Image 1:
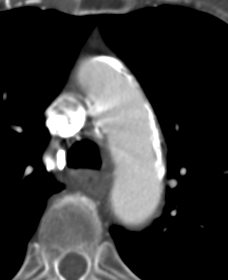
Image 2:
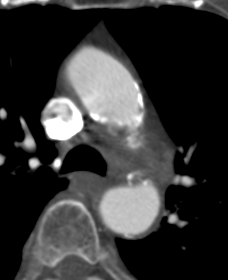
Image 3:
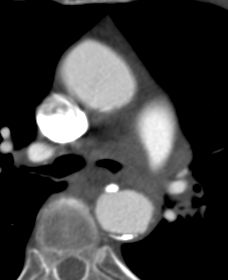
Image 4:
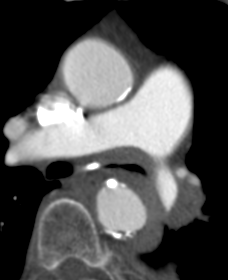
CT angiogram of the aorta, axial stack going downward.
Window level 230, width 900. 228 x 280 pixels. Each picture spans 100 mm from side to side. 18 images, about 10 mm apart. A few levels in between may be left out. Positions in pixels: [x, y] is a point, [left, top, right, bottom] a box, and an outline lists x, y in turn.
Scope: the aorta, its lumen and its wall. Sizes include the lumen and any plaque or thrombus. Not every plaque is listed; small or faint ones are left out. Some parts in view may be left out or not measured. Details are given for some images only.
Image 1. Aortic arch outline [100, 55, 116, 56, 124, 64, 125, 72, 148, 102, 160, 137, 163, 191, 151, 214, 137, 223, 126, 223, 114, 211, 112, 189, 117, 166, 109, 140, 88, 111, 89, 88, 79, 81, 80, 67, 91, 56]: no aneurysm, dissection or stenosis, cut lengthwise, about 23 mm wide. Patent lumen: [134, 198]. Wall calcification: [110, 61]; [129, 78]; [156, 143].
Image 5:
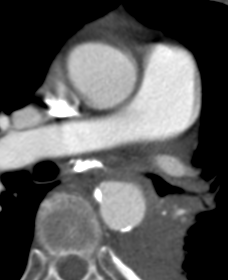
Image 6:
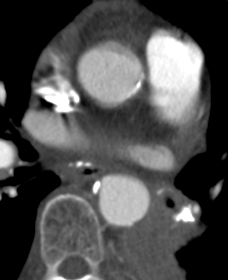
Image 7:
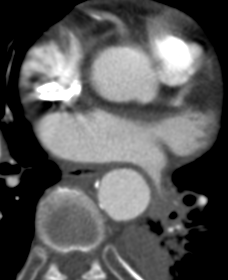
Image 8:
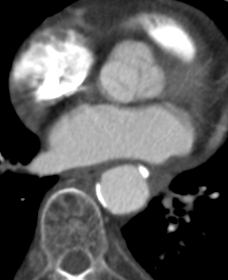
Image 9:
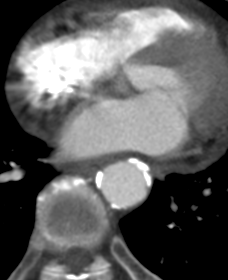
Image 8. Descending aorta [96, 160, 153, 215]: not aneurysmal, dissected or narrowed, diameter about 25 mm. Patent lumen: [125, 191]. Wall calcification: [100, 197], on the right side; [145, 173], on the left anterior side.
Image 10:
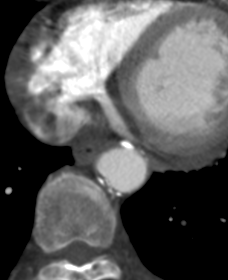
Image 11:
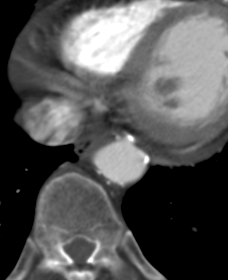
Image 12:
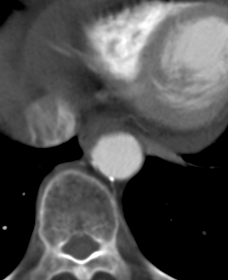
Image 11. Descending aorta [91, 129, 149, 185]: not aneurysmal, dissected or narrowed, diameter about 25 mm. Patent lumen: [120, 161]. Non-calcified wall material: [107, 138], on the right anterior side; [140, 145], on the left anterior side. Wall calcification: [130, 138], along the left anterior wall; [146, 159], along the left wall.
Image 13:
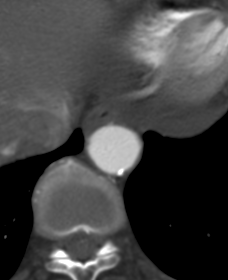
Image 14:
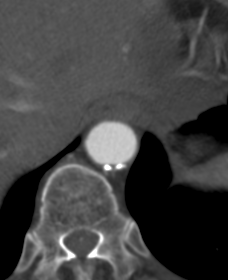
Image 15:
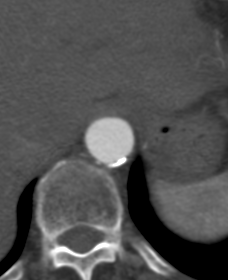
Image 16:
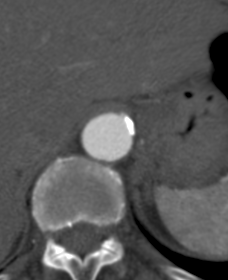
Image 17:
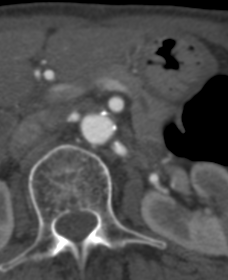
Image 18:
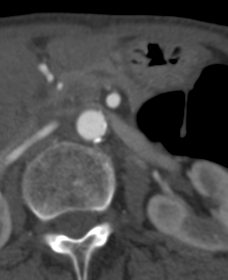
Image 15. Aorta [82, 111, 137, 166]: single lumen, without aneurysm or stenosis, diameter about 25 mm. Patent lumen: [108, 138]. Non-calcified wall material: [109, 115], along the anterior wall. Wall calcification: [121, 161], along the posterior wall.
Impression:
No aneurysm, dissection or stenosis on these images. Atherosclerosis, with calcified and non-calcified wall material.